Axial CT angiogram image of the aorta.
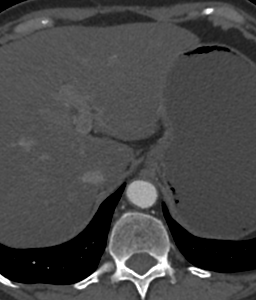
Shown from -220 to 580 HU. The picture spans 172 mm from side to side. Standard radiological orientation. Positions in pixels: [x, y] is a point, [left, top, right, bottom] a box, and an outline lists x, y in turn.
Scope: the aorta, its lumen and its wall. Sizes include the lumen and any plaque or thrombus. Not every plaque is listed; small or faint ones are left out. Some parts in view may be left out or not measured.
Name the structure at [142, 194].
Lumen of the aorta.
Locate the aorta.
[128, 181, 155, 206].
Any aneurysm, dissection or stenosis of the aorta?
Single lumen, without aneurysm or stenosis.
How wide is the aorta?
20 x 16 mm.
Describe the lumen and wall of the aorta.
Lumen: about 300 HU.